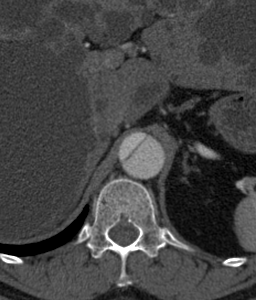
CT angiography of the aorta, axial slice.
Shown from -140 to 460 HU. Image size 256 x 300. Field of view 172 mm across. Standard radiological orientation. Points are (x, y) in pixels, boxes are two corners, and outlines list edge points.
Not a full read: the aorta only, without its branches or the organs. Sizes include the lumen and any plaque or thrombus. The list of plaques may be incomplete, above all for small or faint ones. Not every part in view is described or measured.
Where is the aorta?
(119, 133)-(163, 177).
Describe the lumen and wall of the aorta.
True lumen: outline (135, 133) (144, 133) (145, 136) (122, 160) (119, 155) (120, 146) (127, 137), along the right anterior wall. False lumen: outline (149, 136) (160, 146) (163, 161) (154, 174) (148, 177) (140, 177) (130, 173) (123, 165) (133, 156) (138, 147), along the left posterior wall, about 200 HU.
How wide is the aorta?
Measuring 31 by 28 mm.
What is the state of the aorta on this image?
Dissection, with two lumens.